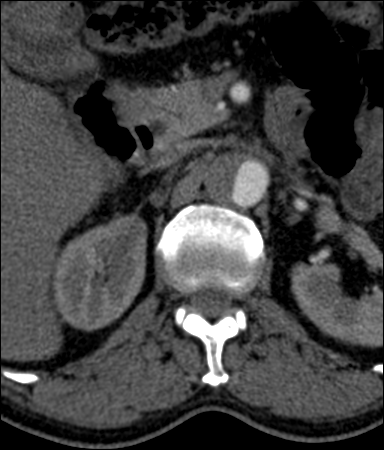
Transverse CT angiogram image through the aorta.
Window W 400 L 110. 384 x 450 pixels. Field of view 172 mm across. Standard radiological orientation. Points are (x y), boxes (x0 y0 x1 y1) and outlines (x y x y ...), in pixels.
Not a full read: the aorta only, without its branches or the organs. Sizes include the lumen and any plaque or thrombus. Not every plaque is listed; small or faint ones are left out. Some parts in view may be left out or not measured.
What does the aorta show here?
Aorta: outline (229 155 243 156 259 164 266 173 266 183 261 196 239 209 219 204 207 186 207 177 212 166 219 159)
- finding: dissection
- size: diameter about 25 mm
- true lumen: outline (245 162 259 164 266 173 266 183 261 196 251 204 243 206 234 201 233 193 239 169), on the left side, about 190 HU
- false lumen: outline (229 155 245 158 237 170 231 194 231 198 238 205 236 209 219 204 207 186 207 177 212 166 219 159), on the right side, about 60 HU